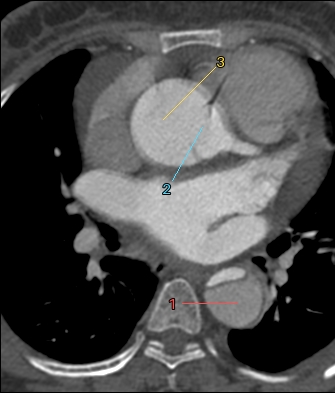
CT angiography of the chest, axial slice.
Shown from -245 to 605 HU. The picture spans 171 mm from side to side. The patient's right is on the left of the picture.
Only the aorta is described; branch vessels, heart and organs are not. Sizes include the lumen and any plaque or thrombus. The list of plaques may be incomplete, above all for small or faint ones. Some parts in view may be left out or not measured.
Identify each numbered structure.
1. False lumen of the descending aorta.
2. True lumen of the ascending aorta.
3. False lumen of the ascending aorta.
Dissection of the ascending aorta and descending aorta. The ascending aorta is involved: Stanford type A.